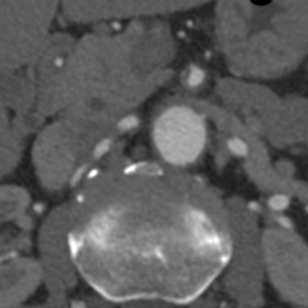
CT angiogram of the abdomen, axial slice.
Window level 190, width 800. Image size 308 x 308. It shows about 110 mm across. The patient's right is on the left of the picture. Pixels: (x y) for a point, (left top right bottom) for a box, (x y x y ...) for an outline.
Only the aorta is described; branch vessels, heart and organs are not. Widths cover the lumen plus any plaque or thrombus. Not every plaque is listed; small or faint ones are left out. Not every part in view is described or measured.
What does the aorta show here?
[{"segment": "abdominal aorta", "location": "outline (174 106 189 108 203 120 203 147 184 165 170 163 153 139 155 121)", "finding": "single lumen, without aneurysm or stenosis", "size": "about 20 mm across", "patent lumen": "near 300 HU"}]